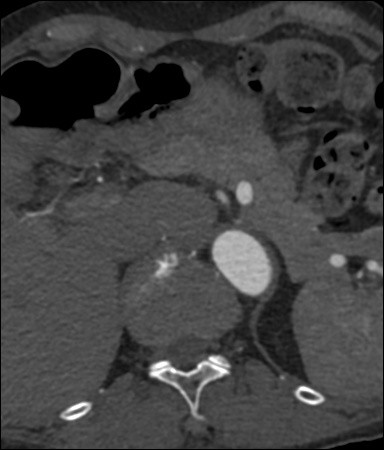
Axial CT angiogram image of the aorta.
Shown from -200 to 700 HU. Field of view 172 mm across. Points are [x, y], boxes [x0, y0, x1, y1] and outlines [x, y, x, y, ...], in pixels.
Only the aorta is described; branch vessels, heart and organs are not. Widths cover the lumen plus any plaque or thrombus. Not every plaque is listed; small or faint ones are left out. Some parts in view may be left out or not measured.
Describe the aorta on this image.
Aorta: [213, 230, 270, 294]
- finding: no aneurysm, dissection or stenosis
- size: about 22 mm wide, cut at a slant